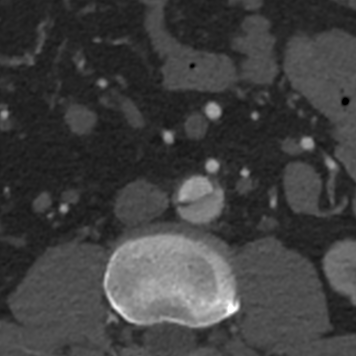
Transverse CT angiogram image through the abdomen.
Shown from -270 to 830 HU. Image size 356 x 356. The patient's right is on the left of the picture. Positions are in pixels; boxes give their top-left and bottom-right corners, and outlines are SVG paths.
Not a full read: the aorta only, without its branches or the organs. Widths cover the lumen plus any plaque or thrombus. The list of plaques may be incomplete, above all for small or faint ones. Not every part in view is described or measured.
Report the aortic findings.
Abdominal aorta x1=176 y1=178 x2=221 y2=221: dissected, with a true and a false lumen. True lumen: (x=194, y=189), along the anterior wall, near 360 HU. False lumen: (x=207, y=210), on the left posterior side, about 270 HU.